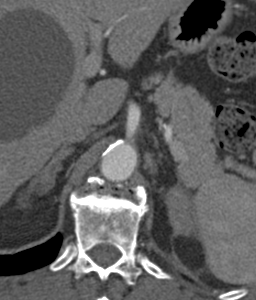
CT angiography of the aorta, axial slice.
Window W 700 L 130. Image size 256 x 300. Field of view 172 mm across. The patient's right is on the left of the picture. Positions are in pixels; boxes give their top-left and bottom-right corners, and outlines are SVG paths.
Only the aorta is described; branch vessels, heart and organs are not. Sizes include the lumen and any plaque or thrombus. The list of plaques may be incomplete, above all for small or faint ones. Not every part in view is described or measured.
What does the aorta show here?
Aorta x1=102 y1=139 x2=135 y2=179: single lumen, without aneurysm or stenosis, measuring 27 by 22 mm. Lumen: near 250 HU. Calcified plaque: (x=112, y=146), along the anterior wall.